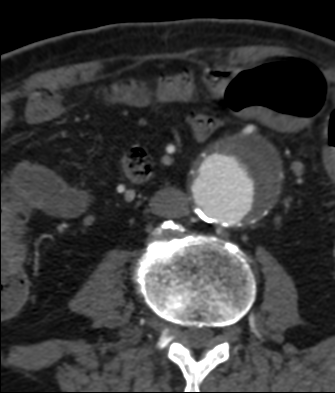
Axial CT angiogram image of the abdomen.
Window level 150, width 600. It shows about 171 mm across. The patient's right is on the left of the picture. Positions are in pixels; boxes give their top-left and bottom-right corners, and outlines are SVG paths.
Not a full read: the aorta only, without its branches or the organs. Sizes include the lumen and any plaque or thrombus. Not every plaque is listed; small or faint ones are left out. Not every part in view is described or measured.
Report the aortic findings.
Abdominal aorta: outline M232 132L252 135L265 143L278 161L281 181L273 203L257 219L240 226L219 227L213 222L200 219L191 208L186 185V169L202 147L212 139Z
- finding: aneurysmal dilatation
- size: measuring 51 by 47 mm
- lumen: outline M214 153L235 157L253 181L251 208L241 219L215 218L206 214V209L199 202L195 203L194 201L191 186L198 176L200 164L205 157Z, on the right posterior side
- non-calcified plaque or thrombus: outline M199 155L203 157V160L197 169V176L193 179L190 187H187L186 177L193 170L189 167L190 162L191 160L195 161Z, on the right side; outline M232 132L260 139L278 161L279 167L273 166L275 176L281 173L278 193L269 208L260 207L261 215L257 219L256 214L248 213L252 208L254 181L246 169L233 155L205 153L215 138Z, along the left anterior wall
- wall calcification: (x=208, y=220), along the right posterior wall